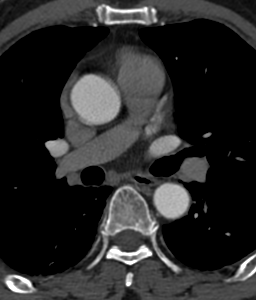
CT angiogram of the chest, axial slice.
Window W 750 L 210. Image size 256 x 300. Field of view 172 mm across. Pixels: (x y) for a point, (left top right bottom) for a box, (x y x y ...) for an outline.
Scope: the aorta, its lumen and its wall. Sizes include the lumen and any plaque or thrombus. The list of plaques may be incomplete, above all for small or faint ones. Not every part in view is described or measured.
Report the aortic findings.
Descending thoracic aorta (155 184 187 216): no aneurysm, dissection or stenosis, diameter about 22 mm.